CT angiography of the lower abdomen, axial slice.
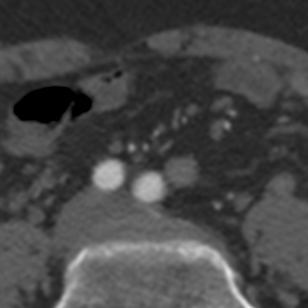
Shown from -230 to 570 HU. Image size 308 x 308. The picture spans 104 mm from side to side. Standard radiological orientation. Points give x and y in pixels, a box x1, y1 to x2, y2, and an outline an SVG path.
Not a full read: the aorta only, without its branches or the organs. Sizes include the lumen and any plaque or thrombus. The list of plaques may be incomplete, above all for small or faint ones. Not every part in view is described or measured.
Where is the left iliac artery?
(x=152, y=180).
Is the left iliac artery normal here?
No dissection or stenosis seen.